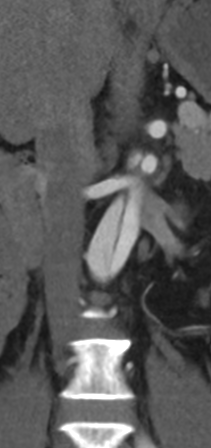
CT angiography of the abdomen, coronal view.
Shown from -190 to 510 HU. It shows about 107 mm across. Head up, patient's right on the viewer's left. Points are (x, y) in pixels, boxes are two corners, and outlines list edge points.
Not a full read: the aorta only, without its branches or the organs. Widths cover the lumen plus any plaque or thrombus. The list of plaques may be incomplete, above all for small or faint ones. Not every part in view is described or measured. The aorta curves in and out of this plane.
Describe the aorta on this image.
Abdominal aorta outline (125, 178) (135, 178) (135, 187) (139, 194) (137, 234) (122, 265) (111, 276) (98, 277) (92, 272) (87, 256) (94, 235) (107, 211) (118, 199) (127, 199) (130, 196) (130, 188) (122, 187): dissection, with two lumens, greatest width here about 19 mm. True lumen: outline (131, 192) (139, 194) (138, 230) (124, 262) (111, 275) (106, 262) (116, 248), about 320 HU. False lumen: outline (118, 199) (122, 200) (122, 209) (117, 222) (117, 235) (113, 242) (113, 249) (109, 257) (105, 259) (103, 266) (108, 269) (108, 272) (105, 277) (98, 277) (92, 272) (87, 256) (102, 219), about 280 HU.